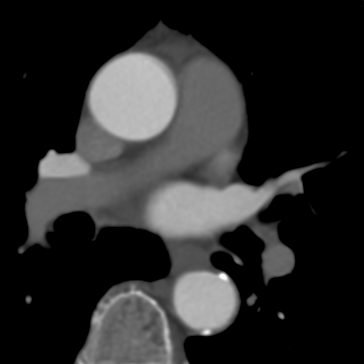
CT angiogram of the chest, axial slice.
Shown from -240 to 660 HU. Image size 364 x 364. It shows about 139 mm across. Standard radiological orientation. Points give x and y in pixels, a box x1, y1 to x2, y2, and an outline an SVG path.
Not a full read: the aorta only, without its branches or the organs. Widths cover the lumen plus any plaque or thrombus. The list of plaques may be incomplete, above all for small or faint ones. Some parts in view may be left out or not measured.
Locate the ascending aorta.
Outline M128 54H145L156 60L172 79L176 95L169 121L157 133L140 140L111 133L97 121L90 107V90L97 76L112 61Z.
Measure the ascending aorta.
Measuring 33 by 32 mm.
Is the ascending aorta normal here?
Single lumen, without aneurysm or stenosis.
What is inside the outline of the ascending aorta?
Lumen: near 420 HU.
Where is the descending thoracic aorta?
Outline M191 273L224 274L232 283V312L223 324L209 333H201L186 323L175 307L178 282Z.
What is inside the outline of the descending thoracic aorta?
Lumen: near 390 HU. Wall calcification: (x=206, y=332), on the posterior side; (x=223, y=276), on the left anterior side.
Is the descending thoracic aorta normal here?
Single lumen, without aneurysm or stenosis.
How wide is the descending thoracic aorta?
23 x 23 mm.